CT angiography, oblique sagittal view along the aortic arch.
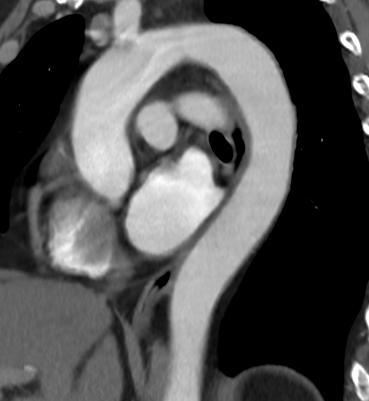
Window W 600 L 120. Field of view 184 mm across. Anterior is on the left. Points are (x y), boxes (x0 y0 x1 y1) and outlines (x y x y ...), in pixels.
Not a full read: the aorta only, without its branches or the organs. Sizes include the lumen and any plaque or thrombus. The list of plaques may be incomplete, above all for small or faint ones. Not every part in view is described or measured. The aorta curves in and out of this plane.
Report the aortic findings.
Aorta from the ascending part to the diaphragm: outline (206 23 237 28 274 62 293 113 289 170 275 215 225 281 207 318 197 400 164 400 173 359 175 281 249 165 250 129 215 68 191 57 165 70 130 111 125 134 132 172 80 172 72 124 83 79 117 36)
- finding: not aneurysmal, dissected or narrowed
- size: up to about 29 mm wide on this picture